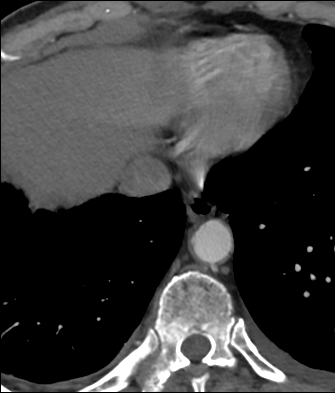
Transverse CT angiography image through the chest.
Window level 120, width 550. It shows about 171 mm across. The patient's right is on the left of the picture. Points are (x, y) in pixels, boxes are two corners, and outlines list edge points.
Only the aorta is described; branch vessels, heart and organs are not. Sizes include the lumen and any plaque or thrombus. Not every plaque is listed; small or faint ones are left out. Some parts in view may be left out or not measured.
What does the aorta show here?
Descending aorta: (189, 220)-(233, 265)
- finding: single lumen, without aneurysm or stenosis
- size: 24 x 23 mm
- patent lumen: (212, 242), near 200 HU
- non-calcified wall material: (191, 245), along the right wall